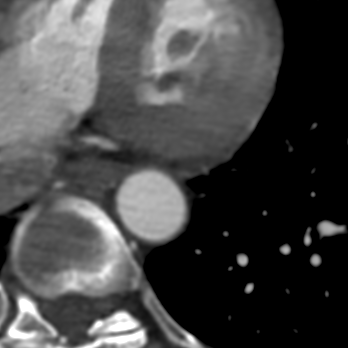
Axial CT angiography image of the chest.
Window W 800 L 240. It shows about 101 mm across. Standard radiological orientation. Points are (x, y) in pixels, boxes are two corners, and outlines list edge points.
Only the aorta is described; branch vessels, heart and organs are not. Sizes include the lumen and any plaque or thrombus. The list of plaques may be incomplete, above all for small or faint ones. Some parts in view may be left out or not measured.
Findings:
Descending thoracic aorta outline (144, 169) (167, 176) (184, 200) (182, 223) (160, 240) (147, 240) (133, 233) (118, 211) (121, 186) (132, 174): normal, measuring 21 by 19 mm.
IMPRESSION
Normal aorta here.